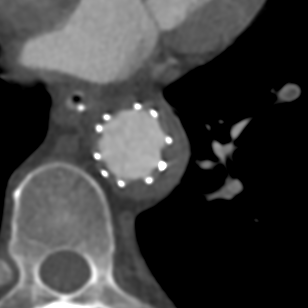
Axial CT angiogram image of the chest.
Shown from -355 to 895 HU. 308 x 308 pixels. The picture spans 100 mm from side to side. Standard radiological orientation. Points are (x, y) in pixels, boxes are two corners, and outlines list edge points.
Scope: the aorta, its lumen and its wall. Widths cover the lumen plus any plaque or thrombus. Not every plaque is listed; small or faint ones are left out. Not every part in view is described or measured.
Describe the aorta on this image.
Descending thoracic aorta: outline (139, 103) (167, 109) (190, 145) (184, 171) (164, 193) (150, 199) (137, 199) (123, 193) (114, 184) (98, 151) (98, 138) (104, 124) (121, 109)
- finding: dissection, with two lumens
- size: measuring 31 by 29 mm
- true lumen: outline (121, 109) (129, 113) (145, 111) (147, 117) (158, 119) (165, 130) (159, 144) (161, 155) (153, 155) (157, 160) (153, 173) (136, 180) (110, 172) (106, 157) (98, 151) (98, 138) (108, 131) (106, 125) (116, 120) (113, 115), along the right anterior wall, about 480 HU
- false lumen: (178, 154), on the left posterior side, about 70 HU
A stent is in place; its struts show as bright spots around the lumen.